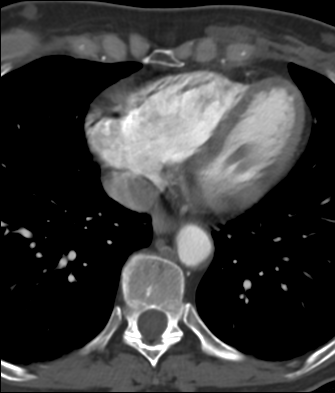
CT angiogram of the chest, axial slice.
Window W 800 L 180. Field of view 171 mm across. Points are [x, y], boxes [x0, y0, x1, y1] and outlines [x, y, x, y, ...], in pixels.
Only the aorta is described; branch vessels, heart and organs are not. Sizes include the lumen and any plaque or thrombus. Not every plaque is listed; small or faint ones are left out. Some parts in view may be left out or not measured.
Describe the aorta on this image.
Descending aorta [178, 227, 210, 266]: no aneurysm, dissection or stenosis, about 17 mm wide, cut at a slant. Non-calcified wall material: [202, 262], on the left posterior side.